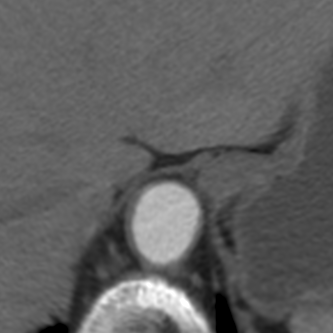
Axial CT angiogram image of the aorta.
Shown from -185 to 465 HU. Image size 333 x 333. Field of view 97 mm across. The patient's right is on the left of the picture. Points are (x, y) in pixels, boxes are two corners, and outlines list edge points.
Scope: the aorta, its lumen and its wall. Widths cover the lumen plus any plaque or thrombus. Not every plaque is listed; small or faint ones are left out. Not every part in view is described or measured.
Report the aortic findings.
Aorta: (127, 184)-(204, 273)
- finding: not aneurysmal, dissected or narrowed
- size: 26 x 22 mm
- patent lumen: outline (162, 184) (185, 189) (195, 201) (197, 217) (181, 254) (175, 258) (171, 252) (167, 261) (159, 263) (138, 247) (134, 219) (143, 196), near 270 HU
- non-calcified plaque or thrombus: outline (200, 213) (204, 214) (204, 226) (199, 245) (183, 266) (169, 273) (153, 273) (143, 266) (137, 255) (140, 252) (160, 265) (176, 260) (189, 245), along the left posterior wall